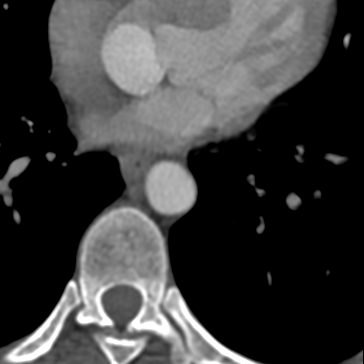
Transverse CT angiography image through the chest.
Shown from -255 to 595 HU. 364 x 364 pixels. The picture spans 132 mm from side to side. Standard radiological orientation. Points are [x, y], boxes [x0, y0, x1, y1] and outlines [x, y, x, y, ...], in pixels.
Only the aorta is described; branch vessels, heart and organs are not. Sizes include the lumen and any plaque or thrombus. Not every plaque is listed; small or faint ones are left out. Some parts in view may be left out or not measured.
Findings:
Descending aorta outline [162, 162, 176, 164, 192, 182, 192, 201, 180, 211, 160, 211, 148, 196, 148, 176]: no aneurysm, dissection or stenosis, 19 x 16 mm. Patent lumen: about 330 HU.
Summary:
No aneurysm, dissection or stenosis here.